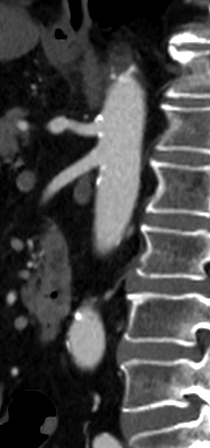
Sagittal CT angiography reformat of the abdominal aorta.
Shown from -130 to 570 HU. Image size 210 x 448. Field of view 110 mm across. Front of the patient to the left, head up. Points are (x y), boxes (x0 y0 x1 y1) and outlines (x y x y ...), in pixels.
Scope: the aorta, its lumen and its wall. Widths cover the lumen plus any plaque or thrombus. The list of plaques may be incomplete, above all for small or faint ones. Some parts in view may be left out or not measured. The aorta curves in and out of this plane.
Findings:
Aorta from the diaphragm to the abdominal part outline (115 49 127 49 129 54 135 54 131 57 133 60 140 60 144 123 139 139 138 181 132 209 116 244 99 246 97 178 101 168 94 164 93 154 100 139 92 132 92 123 105 109 110 92 111 56): single lumen, without aneurysm or stenosis, greatest width here about 24 mm. Non-calcified wall material: (111 82); outline (116 49 126 49 132 55 131 58 125 64 117 66 114 56); outline (135 60 140 61 142 88 132 76 132 72 135 70 133 66). Wall calcification: (98 181); (100 117); (100 134).
Abdominal aorta outline (80 310 93 312 101 325 105 348 96 365 77 365 65 343 69 336 69 330 75 321 75 315): not aneurysmal, dissected or narrowed, up to about 19 mm wide on this picture. Wall calcification: (78 316).
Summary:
No aneurysm, dissection or stenosis here. Atherosclerosis, with calcified and non-calcified wall material.